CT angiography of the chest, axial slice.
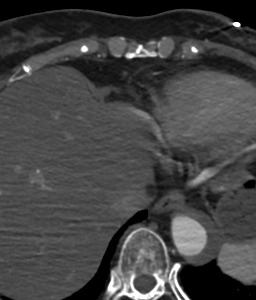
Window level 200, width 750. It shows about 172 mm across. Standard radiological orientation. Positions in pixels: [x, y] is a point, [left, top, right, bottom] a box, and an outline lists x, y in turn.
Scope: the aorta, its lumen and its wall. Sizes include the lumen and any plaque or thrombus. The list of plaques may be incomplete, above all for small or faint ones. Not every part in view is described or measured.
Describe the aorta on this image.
Descending aorta outline [183, 207, 191, 207, 202, 211, 210, 219, 218, 232, 218, 249, 209, 260, 202, 264, 193, 264, 186, 260, 175, 244, 172, 233, 172, 218, 174, 214]: non-enhancing thickening of the wall, about 30 mm wide, cut at a slant. Contrast-filled lumen: outline [176, 217, 187, 217, 192, 219, 205, 231, 205, 243, 199, 252, 184, 254, 178, 250, 172, 233, 173, 220], on the right side, taking 50% of the vessel's area, near 310 HU. Wall thickening: [210, 247], on the left side.